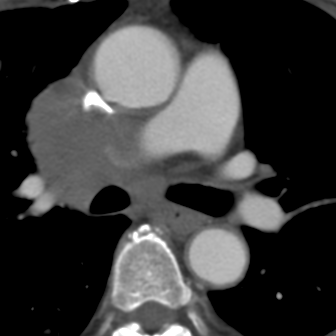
Axial CT angiogram image of the chest.
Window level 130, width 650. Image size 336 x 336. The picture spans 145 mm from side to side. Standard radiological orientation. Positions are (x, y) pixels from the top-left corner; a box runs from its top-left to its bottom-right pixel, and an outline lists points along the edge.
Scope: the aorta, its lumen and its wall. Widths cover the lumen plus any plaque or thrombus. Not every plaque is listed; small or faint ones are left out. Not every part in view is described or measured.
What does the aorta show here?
Ascending aorta: outline (127, 27) (146, 27) (158, 31) (176, 54) (176, 83) (168, 97) (155, 105) (124, 107) (100, 95) (94, 78) (94, 58) (97, 50) (110, 34)
- finding: slightly wide (borderline), with no dissection or stenosis
- size: about 36 mm across
Descending aorta: outline (213, 224) (235, 229) (244, 238) (249, 251) (246, 270) (228, 286) (213, 287) (201, 283) (191, 273) (186, 261) (186, 251) (191, 238) (200, 229)
- finding: no aneurysm, dissection or stenosis
- size: 27 x 27 mm
- contrast-filled lumen: outline (206, 229) (230, 232) (243, 245) (246, 260) (240, 276) (233, 281) (216, 284) (197, 275) (192, 268) (189, 248) (194, 238)